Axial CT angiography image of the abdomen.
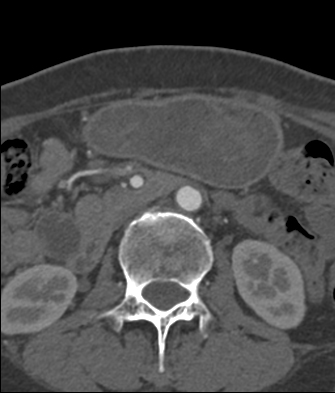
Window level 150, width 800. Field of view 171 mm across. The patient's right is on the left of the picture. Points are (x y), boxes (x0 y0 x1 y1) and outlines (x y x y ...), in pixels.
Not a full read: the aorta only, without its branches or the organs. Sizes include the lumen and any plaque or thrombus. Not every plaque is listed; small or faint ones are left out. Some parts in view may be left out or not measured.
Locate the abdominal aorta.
Outline (184 187 190 187 199 195 199 204 192 209 185 209 178 202 178 193).
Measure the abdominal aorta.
12 x 11 mm.
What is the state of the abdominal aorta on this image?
Single lumen, without aneurysm or stenosis.
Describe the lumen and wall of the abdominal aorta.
Lumen: near 310 HU.